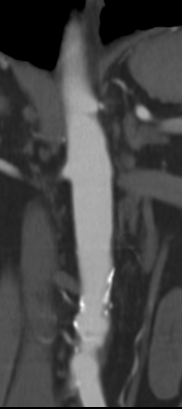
CT angiogram of the abdomen, coronal view.
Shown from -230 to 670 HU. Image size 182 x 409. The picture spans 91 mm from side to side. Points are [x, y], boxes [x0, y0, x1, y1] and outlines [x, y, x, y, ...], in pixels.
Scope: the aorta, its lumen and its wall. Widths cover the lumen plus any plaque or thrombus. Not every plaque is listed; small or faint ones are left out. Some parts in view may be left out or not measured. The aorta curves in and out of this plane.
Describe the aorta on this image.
Aorta from the diaphragm to the abdominal part [62, 40, 113, 402]: single lumen, without aneurysm or stenosis, only partly in this plane. Non-calcified plaque or thrombus: [99, 356]. Wall calcification: [76, 324]; [82, 304]; [109, 279].